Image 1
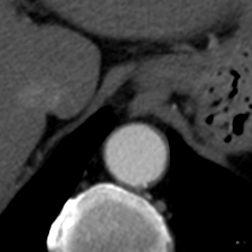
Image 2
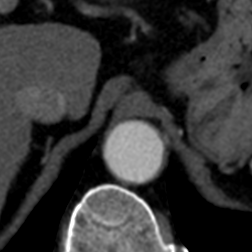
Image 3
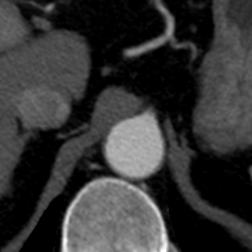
Consecutive axial CT angiography images running from head to feet.
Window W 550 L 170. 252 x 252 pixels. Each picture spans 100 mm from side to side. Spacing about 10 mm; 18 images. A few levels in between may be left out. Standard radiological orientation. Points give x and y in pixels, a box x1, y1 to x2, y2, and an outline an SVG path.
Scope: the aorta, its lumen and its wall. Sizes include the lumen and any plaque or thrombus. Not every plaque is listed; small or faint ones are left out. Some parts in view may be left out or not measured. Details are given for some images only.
Image 1. Aorta x1=108 y1=127 x2=165 y2=185: not aneurysmal, dissected or narrowed, diameter about 23 mm.
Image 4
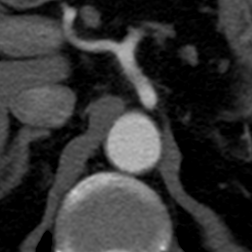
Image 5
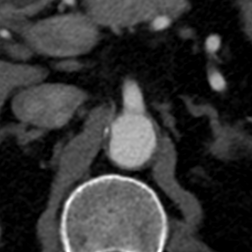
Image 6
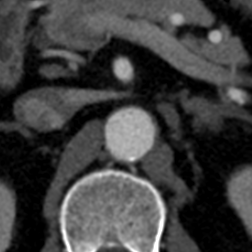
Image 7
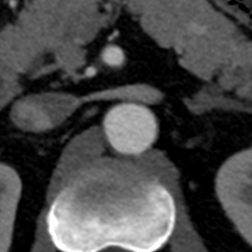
Image 4. Aorta x1=108 y1=115 x2=158 y2=170: no aneurysm, dissection or stenosis, 22 x 20 mm.
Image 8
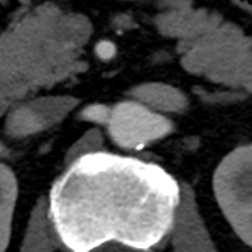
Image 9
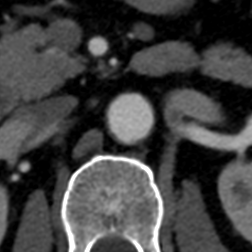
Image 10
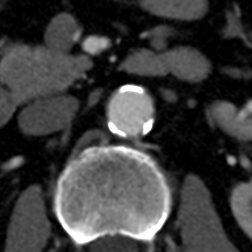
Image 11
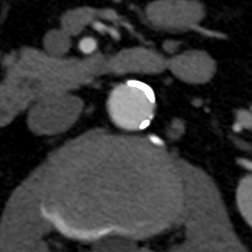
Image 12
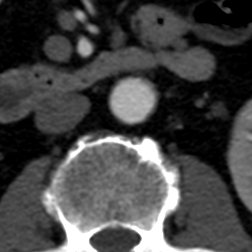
Image 9. Abdominal aorta x1=110 y1=95 x2=151 y2=138: no aneurysm, dissection or stenosis, diameter about 17 mm.
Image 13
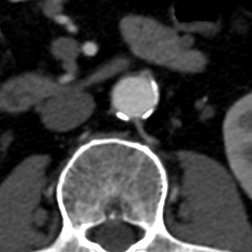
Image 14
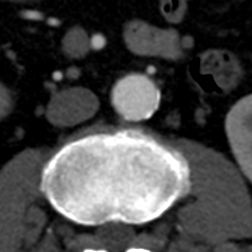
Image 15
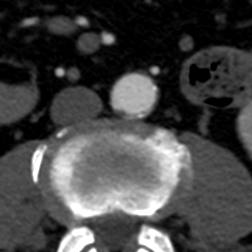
Image 14. Abdominal aorta x1=113 y1=76 x2=158 y2=119: not aneurysmal, dissected or narrowed, about 18 mm across. Wall calcification: (x=148, y=114), on the left posterior side.
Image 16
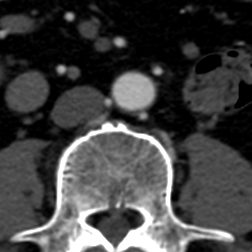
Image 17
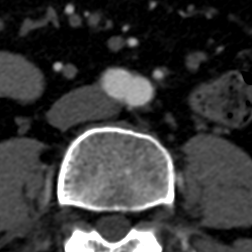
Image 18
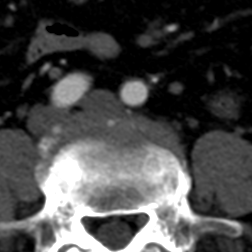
Image 16. Abdominal aorta x1=115 y1=75 x2=153 y2=107: no aneurysm, dissection or stenosis, 16 x 13 mm.
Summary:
No aneurysm, dissection or stenosis on these images. Atherosclerosis, with calcified plaque.